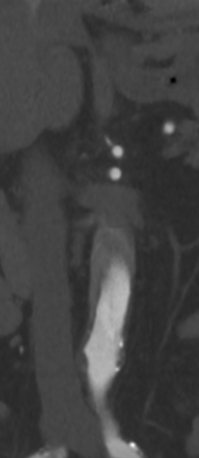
CT angiogram of the abdomen, coronal view.
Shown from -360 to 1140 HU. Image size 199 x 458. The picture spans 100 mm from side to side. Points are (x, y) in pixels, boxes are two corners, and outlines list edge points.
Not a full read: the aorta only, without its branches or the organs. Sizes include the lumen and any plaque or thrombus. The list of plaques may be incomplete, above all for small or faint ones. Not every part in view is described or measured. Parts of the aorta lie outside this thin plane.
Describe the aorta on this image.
Abdominal aorta: outline (98, 211) (118, 211) (131, 221) (138, 251) (130, 316) (122, 329) (124, 359) (110, 379) (114, 387) (106, 389) (113, 399) (102, 404) (114, 415) (112, 430) (96, 419) (98, 407) (84, 406) (94, 394) (77, 377) (83, 352) (78, 348) (86, 344) (81, 341) (91, 324) (90, 249)
- finding: part of a dissection that this cut does not show well
- size: only partly in this plane
- true lumen: outline (116, 262) (126, 267) (130, 278) (130, 294) (121, 330) (123, 345) (119, 348) (116, 372) (104, 390) (102, 407) (99, 408) (88, 379) (88, 363) (84, 347) (93, 327) (101, 286) (110, 266), about 660 HU
- false lumen: outline (81, 353) (84, 353) (87, 363) (87, 385) (78, 376) (80, 372) (78, 357); (91, 403); outline (98, 211) (118, 211) (125, 216) (134, 228) (132, 234) (136, 238) (137, 252) (132, 276) (120, 261) (109, 265) (100, 286) (95, 314) (91, 317) (91, 249) (98, 227) (95, 224)